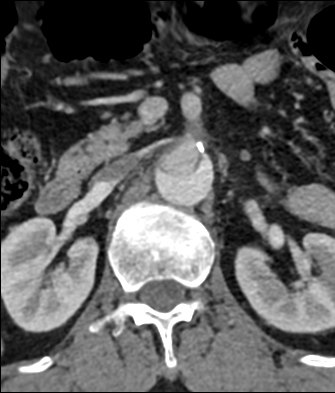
CT angiogram of the aorta, axial slice.
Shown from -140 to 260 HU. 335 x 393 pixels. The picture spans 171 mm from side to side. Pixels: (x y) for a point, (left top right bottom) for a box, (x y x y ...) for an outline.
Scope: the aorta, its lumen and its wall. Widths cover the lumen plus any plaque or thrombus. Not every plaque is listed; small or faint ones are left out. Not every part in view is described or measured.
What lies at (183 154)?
True lumen of the aorta.
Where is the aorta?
(156 141 213 205).
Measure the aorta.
Measuring 33 by 28 mm.
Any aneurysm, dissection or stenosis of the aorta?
Dissection.
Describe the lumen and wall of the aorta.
True lumen: outline (185 141 195 143 197 160 194 166 190 169 165 169 161 165 166 160 165 156), along the anterior wall. False lumen: outline (204 154 210 160 213 172 210 189 206 195 191 205 177 205 166 199 159 192 156 170 158 168 164 173 176 170 178 173 180 170 192 169 194 172), along the posterior wall, about 160 HU.